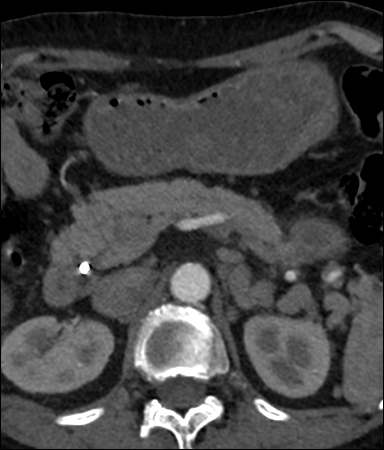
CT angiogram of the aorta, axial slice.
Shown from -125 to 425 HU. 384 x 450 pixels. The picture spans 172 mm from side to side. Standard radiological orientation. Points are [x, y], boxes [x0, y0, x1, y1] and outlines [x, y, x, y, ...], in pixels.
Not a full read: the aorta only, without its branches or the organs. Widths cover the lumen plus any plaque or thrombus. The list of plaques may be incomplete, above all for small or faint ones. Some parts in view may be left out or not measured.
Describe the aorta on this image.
Aorta: [171, 264, 209, 302]
- finding: single lumen, without aneurysm or stenosis
- size: measuring 18 by 17 mm